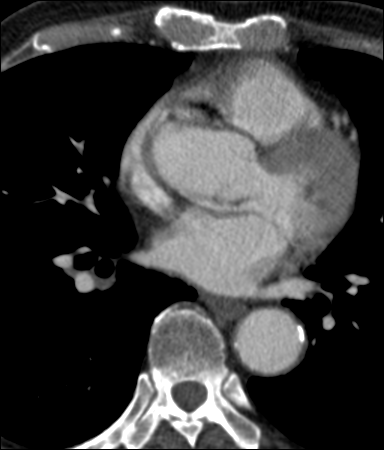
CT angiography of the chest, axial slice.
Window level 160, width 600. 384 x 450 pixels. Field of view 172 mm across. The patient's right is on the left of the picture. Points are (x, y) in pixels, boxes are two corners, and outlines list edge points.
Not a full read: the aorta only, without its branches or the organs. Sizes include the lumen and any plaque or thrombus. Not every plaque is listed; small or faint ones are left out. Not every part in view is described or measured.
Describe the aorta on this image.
Descending aorta: (236, 309)-(303, 372)
- finding: no aneurysm, dissection or stenosis
- size: 30 x 28 mm
- contrast-filled lumen: about 260 HU
- wall calcification: (301, 336), on the left side